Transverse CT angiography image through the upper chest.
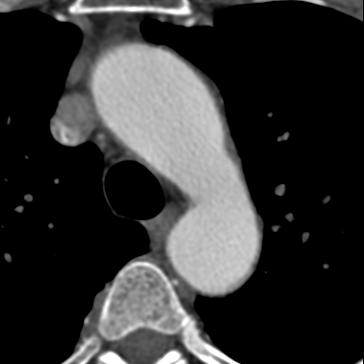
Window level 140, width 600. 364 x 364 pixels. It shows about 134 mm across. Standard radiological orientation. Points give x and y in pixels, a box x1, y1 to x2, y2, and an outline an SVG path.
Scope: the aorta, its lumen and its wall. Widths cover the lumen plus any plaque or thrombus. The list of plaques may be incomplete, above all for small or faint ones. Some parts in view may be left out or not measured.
Findings:
Aortic arch outline M126 43L167 50L201 78L214 99L223 122L224 147L237 165L259 233L250 273L232 290L202 292L174 269L167 255V235L187 212L191 198L125 146L96 111L92 68L104 52Z: partly aneurysmal, cut lengthwise, about 37 mm wide.
Summary:
Aneurysm in part of the aortic arch.